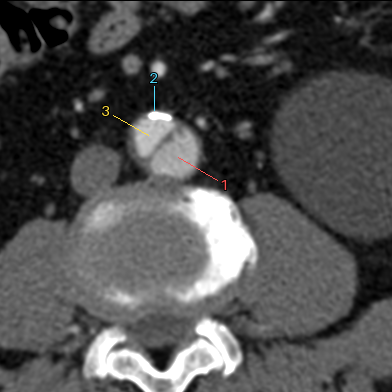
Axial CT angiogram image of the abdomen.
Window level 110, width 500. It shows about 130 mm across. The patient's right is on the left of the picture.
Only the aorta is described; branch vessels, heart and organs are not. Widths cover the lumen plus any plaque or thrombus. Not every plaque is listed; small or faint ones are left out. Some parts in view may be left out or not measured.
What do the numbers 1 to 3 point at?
1. False lumen of the abdominal aorta.
2. Calcified plaque in the abdominal aorta.
3. True lumen of the abdominal aorta.
Dissection of the abdominal aorta. Calcified plaque.